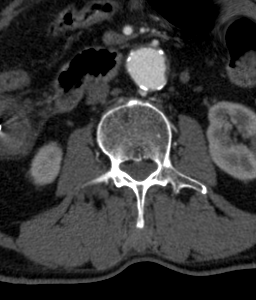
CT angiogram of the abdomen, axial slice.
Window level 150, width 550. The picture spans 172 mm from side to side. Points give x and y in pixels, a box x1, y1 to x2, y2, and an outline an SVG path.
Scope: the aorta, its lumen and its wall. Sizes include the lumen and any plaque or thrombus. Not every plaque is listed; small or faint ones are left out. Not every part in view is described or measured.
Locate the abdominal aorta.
Outline M146 43L158 45L166 53L168 58V70L164 78V85L160 89L145 90L127 71V59L130 53L137 46Z.
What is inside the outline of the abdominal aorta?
Patent lumen: (x=147, y=67), near 270 HU. Non-calcified wall material: (x=166, y=63), on the left side, near 50 HU. Calcified plaque: (x=143, y=87), along the posterior wall; (x=160, y=87), along the left posterior wall.
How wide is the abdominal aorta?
32 x 28 mm.
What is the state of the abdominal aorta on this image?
Aneurysm.